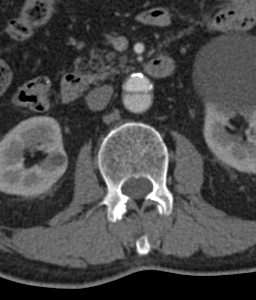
Transverse CT angiogram image through the abdomen.
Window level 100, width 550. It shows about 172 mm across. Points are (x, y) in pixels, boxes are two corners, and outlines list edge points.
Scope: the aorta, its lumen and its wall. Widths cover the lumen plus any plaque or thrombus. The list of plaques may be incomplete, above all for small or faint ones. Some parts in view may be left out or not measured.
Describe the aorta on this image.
Abdominal aorta: outline (132, 74) (141, 74) (151, 85) (153, 93) (150, 104) (139, 111) (130, 109) (125, 104) (123, 97) (124, 86)
- finding: dissected, with a true and a false lumen
- size: 25 x 20 mm
- true lumen: outline (136, 76) (141, 79) (144, 77) (149, 85) (141, 91) (127, 90) (124, 87) (126, 83) (131, 77), along the anterior wall
- false lumen: outline (136, 94) (149, 95) (148, 105) (139, 111) (130, 109) (124, 102) (126, 95) (132, 96), on the posterior side, about 170 HU
- calcified plaque: (140, 75), on the anterior side